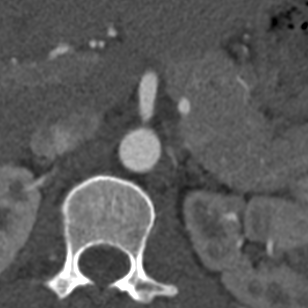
Transverse CT angiogram image through the aorta.
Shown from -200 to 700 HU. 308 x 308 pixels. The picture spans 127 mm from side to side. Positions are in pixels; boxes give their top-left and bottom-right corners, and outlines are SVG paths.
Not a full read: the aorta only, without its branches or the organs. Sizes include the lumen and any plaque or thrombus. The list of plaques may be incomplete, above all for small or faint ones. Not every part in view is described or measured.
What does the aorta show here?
[{"segment": "aorta", "location": "x1=120 y1=129 x2=160 y2=171", "finding": "normal", "size": "18 x 17 mm", "patent lumen": "about 410 HU"}]